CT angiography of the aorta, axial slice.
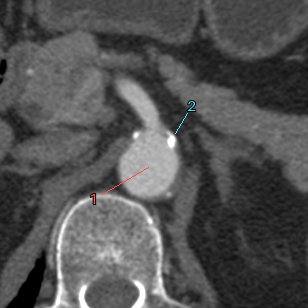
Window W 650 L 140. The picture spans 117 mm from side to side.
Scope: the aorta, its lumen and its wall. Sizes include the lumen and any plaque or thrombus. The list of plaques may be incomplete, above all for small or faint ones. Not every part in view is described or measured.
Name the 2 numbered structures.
1. Patent lumen of the aorta.
2. Calcified plaque in the aorta.
No aneurysm, dissection or stenosis here. Calcified plaque.